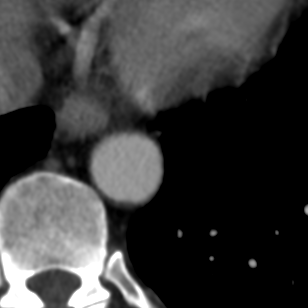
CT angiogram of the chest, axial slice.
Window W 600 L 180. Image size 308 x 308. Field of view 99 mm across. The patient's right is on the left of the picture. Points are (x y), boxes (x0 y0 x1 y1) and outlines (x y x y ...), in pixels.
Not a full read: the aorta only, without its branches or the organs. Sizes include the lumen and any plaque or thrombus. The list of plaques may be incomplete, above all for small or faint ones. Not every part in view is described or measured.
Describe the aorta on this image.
Descending thoracic aorta (92 135 160 205): no aneurysm, dissection or stenosis, diameter about 23 mm. Patent lumen: near 230 HU.